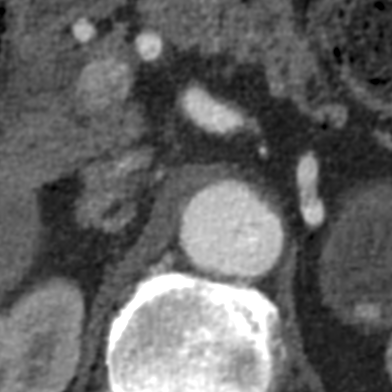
Transverse CT image through the aorta.
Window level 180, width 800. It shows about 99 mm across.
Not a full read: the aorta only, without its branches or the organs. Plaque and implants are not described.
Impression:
This is an arterial-phase CT angiogram. The aortic blood measures about 380 HU. No aneurysm or dissection.